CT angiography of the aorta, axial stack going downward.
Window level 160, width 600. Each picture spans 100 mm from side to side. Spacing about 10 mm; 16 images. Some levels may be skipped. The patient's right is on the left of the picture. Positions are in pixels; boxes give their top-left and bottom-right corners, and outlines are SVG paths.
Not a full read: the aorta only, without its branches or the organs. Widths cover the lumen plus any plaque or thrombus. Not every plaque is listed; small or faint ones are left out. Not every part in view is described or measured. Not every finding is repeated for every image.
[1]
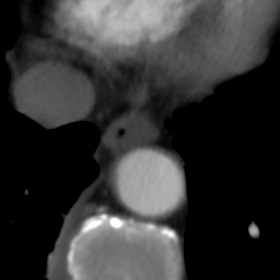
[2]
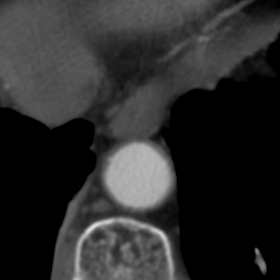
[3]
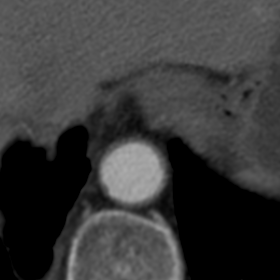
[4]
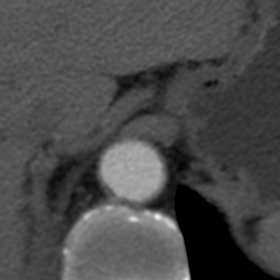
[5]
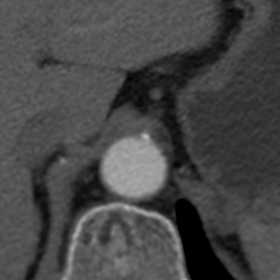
Image 5. Aorta outline M139 135H146L160 151L165 172L162 184L154 192L125 196L104 181L102 157L116 141Z: single lumen, without aneurysm or stenosis, about 23 mm across.
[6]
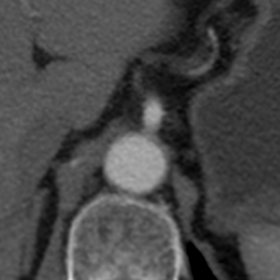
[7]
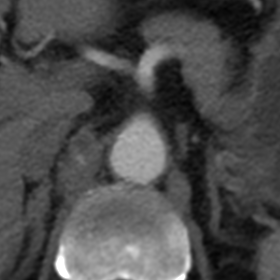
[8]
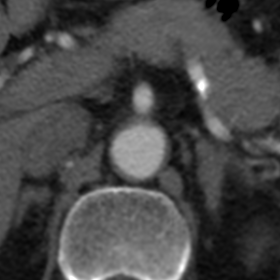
Image 8. Aorta outline M137 124L154 126L163 133L162 162L147 177L126 174L114 162L112 155L114 139L123 130Z: single lumen, without aneurysm or stenosis, measuring 20 by 19 mm.
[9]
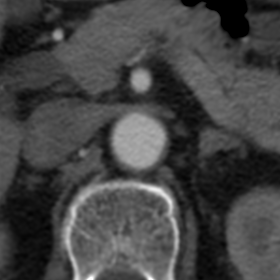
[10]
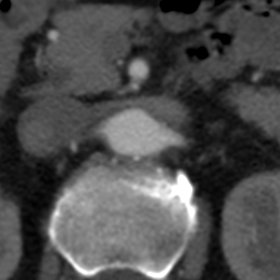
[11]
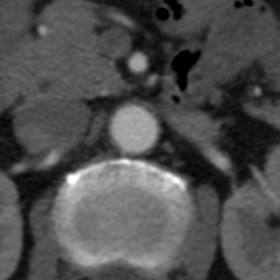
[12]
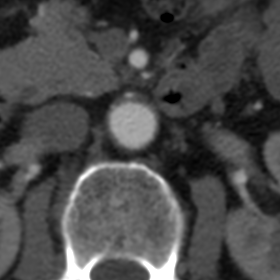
Image 11. Abdominal aorta outline M126 105H142L150 109L160 123L156 145L142 155L123 153L110 138V122Z: single lumen, without aneurysm or stenosis, diameter about 18 mm.
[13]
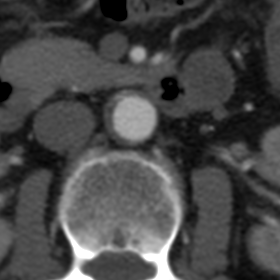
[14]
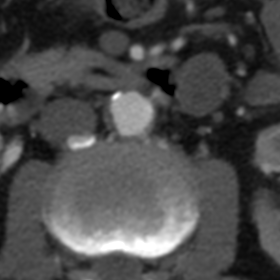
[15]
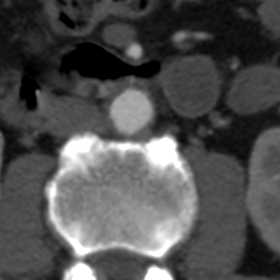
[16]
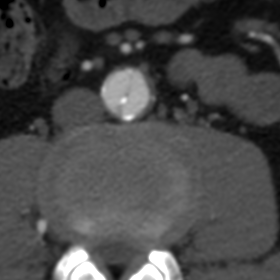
Image 16. Abdominal aorta outline M116 68H135L152 83V102L133 121H123L101 97L102 82Z: dissected, with a true and a false lumen, 19 x 18 mm. True lumen: (x=118, y=84), along the right wall. False lumen: (x=138, y=95), on the left side, near 260 HU. Wall calcification: (x=123, y=100), along the posterior wall; (x=128, y=117), along the posterior wall.
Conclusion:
Dissection of the abdominal aorta, seen on image 16, widest on image 16 (short axis about 18 mm). Calcified and non-calcified wall material.